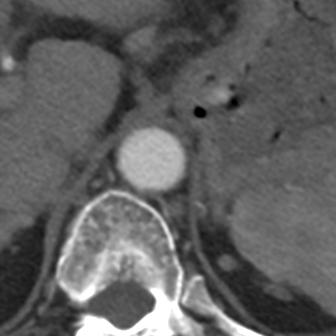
Axial CT angiography image of the aorta.
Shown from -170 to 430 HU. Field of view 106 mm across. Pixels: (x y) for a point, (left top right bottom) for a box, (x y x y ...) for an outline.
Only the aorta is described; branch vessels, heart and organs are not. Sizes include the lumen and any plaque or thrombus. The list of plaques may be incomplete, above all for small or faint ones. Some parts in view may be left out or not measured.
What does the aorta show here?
Aorta: outline (144 128 167 132 183 150 183 171 165 189 137 189 120 169 122 144 136 130)
- finding: single lumen, without aneurysm or stenosis
- size: 21 x 20 mm